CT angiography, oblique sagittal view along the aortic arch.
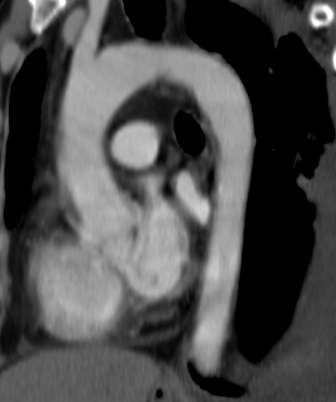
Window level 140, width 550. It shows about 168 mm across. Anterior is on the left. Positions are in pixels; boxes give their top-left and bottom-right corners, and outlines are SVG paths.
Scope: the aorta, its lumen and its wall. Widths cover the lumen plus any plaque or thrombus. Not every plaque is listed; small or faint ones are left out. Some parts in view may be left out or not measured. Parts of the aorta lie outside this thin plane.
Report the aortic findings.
Aorta from the ascending part to the descending thoracic part outline M134 42L218 54L240 82L247 106L237 262L208 368L195 335L223 150L195 87L160 68L127 91L106 117L101 156L117 190L139 213H81L69 174L60 170L74 57Z: single lumen, without aneurysm or stenosis, up to about 28 mm wide on this picture. Non-calcified wall material: (x=216, y=56).